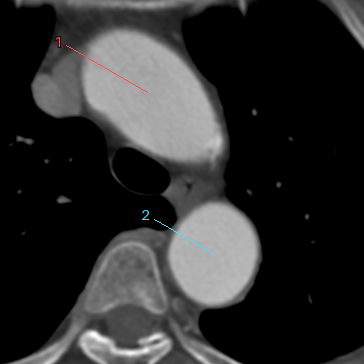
CT angiogram of the chest, axial slice.
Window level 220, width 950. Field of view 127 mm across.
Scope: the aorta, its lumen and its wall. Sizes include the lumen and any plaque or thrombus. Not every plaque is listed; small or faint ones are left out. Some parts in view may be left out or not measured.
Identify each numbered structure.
1. Contrast-filled lumen of the ascending aorta.
2. Contrast-filled lumen of the descending aorta.
Mild dilatation of the descending aorta.